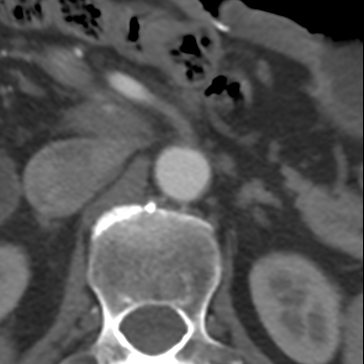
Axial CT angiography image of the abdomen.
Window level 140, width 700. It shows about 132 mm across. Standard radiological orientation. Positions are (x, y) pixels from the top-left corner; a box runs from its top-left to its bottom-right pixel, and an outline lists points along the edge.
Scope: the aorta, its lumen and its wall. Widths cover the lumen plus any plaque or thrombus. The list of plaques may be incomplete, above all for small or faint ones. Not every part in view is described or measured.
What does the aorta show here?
Abdominal aorta outline (170, 150) (190, 150) (206, 162) (206, 180) (192, 197) (168, 194) (160, 184) (158, 160): no aneurysm, dissection or stenosis, measuring 19 by 17 mm.